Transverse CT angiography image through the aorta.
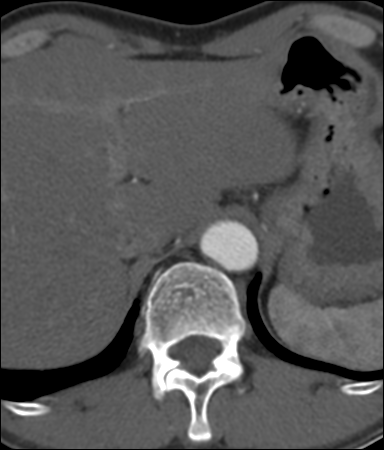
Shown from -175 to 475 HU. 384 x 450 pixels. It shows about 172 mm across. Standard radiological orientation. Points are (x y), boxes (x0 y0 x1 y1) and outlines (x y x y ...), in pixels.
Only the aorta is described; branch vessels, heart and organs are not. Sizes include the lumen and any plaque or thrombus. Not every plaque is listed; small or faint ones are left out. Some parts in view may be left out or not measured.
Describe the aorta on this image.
[{"segment": "aorta", "location": "(200 221 257 270)", "finding": "no aneurysm, dissection or stenosis", "size": "about 21 mm wide, cut at a slant", "contrast-filled lumen": "about 300 HU"}]